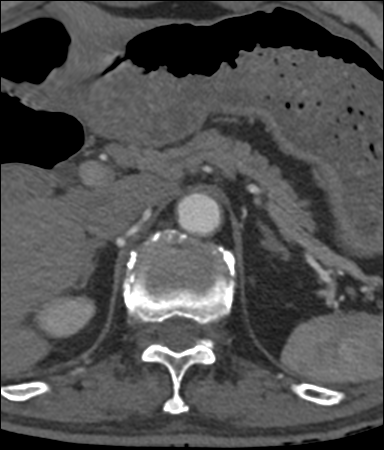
Transverse CT angiogram image through the aorta.
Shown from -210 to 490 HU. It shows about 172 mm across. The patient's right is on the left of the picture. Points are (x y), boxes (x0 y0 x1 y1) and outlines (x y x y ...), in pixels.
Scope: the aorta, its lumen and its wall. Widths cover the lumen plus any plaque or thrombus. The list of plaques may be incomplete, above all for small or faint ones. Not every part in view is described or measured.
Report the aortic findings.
Aorta (179 195 218 231): single lumen, without aneurysm or stenosis, 18 x 16 mm.